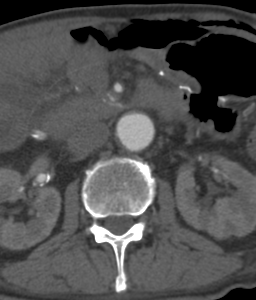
CT angiogram of the abdomen, axial slice.
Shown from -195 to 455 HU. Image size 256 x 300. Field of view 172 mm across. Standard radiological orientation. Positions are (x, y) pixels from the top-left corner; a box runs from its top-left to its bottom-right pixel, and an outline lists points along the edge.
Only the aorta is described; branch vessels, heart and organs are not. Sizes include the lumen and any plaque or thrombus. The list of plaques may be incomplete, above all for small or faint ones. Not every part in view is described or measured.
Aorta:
Abdominal aorta outline (129, 112) (146, 115) (152, 122) (154, 129) (154, 137) (151, 145) (145, 151) (137, 154) (123, 151) (117, 145) (114, 137) (115, 127) (119, 119): wider than usual, measuring 29 by 27 mm. Non-calcified plaque or thrombus: (119, 144), on the right posterior side, near 30 HU.
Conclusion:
Mild dilatation of the abdominal aorta. Atherosclerosis, with non-calcified plaque or thrombus.